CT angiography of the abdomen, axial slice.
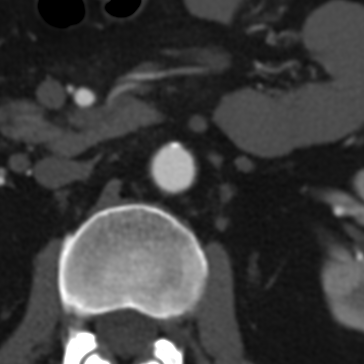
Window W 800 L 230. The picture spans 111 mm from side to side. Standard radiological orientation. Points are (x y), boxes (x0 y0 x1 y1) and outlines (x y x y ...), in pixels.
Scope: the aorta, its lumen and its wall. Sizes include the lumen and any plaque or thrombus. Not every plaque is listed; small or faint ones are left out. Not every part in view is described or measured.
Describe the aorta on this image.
Abdominal aorta (152 140 197 190): no aneurysm, dissection or stenosis, diameter about 15 mm. Wall calcification: (174 145), along the anterior wall.